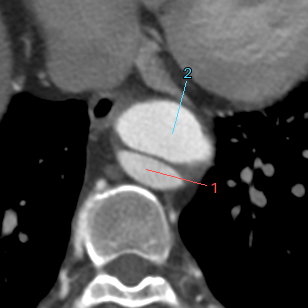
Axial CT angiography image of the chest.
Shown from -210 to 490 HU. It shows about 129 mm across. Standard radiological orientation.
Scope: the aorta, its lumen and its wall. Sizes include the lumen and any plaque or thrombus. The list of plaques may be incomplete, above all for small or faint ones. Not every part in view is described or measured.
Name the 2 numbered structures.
1. True lumen of the descending thoracic aorta.
2. False lumen of the descending thoracic aorta.
Dissection of the descending thoracic aorta.